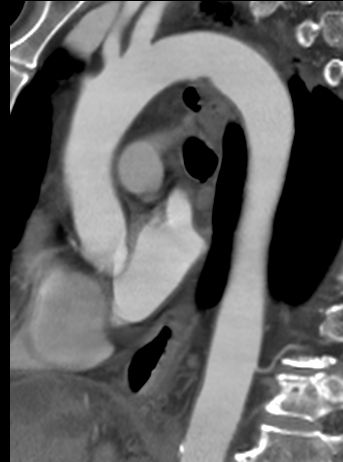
CT angiogram, oblique sagittal view along the aortic arch.
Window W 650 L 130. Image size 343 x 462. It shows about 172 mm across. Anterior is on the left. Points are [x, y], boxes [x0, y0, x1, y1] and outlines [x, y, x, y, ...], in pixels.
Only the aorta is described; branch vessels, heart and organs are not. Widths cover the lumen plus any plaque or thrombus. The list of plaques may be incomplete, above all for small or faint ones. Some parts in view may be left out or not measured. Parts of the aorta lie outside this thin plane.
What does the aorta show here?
Aorta from the ascending part to the descending thoracic part outline [197, 32, 235, 39, 264, 59, 285, 90, 292, 121, 261, 246, 255, 366, 221, 461, 180, 461, 179, 454, 204, 386, 249, 206, 252, 147, 242, 110, 207, 74, 175, 78, 148, 98, 108, 162, 124, 223, 76, 223, 65, 170, 87, 82, 148, 39, 156, 44]: no aneurysm, dissection or stenosis, greatest width here about 28 mm.